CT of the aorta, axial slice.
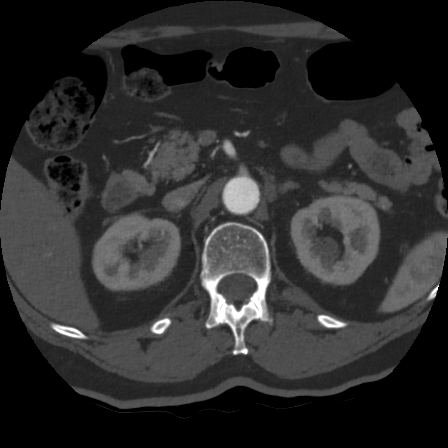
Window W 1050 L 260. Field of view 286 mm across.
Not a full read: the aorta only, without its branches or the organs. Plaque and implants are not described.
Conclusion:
Arterial phase. Attenuation in the aorta is near 520 HU. No aneurysm or dissection.